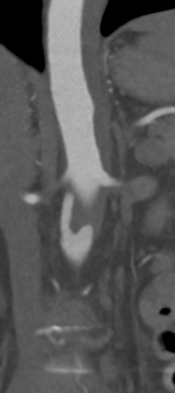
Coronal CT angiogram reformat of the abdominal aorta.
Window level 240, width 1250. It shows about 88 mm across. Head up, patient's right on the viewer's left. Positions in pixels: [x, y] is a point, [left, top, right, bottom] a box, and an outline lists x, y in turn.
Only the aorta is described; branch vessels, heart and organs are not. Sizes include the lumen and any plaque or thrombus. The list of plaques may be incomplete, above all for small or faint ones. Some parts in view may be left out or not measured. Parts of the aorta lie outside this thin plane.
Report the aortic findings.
Aorta from the descending thoracic part to the abdominal part [46, 0, 112, 264]: dissection, with two lumens, greatest width here about 26 mm. True lumen: [71, 88], about 460 HU. False lumen: outline [66, 181, 84, 202, 89, 202, 100, 187, 109, 188, 99, 232, 91, 238, 88, 249, 82, 251, 86, 257, 76, 257, 77, 253, 67, 250, 67, 244, 61, 240]; [78, 262]; outline [85, 0, 103, 0, 97, 28, 99, 33, 97, 50, 100, 54, 98, 63, 102, 84, 99, 87, 103, 99, 101, 101, 107, 110, 108, 131, 110, 132, 108, 138, 112, 146, 111, 165, 108, 172, 102, 166, 100, 150, 94, 134, 94, 102, 82, 66, 81, 27].